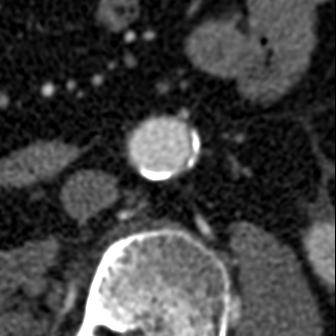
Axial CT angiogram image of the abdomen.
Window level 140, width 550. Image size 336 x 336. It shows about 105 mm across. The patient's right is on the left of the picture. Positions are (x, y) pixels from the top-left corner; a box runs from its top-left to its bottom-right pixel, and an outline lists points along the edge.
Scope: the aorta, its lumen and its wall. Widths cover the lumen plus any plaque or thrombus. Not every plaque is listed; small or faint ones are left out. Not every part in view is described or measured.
FINDINGS
Abdominal aorta outline (150, 118) (176, 118) (196, 134) (198, 151) (194, 161) (166, 179) (144, 177) (128, 155) (128, 140): not aneurysmal, dissected or narrowed, measuring 22 by 19 mm. Patent lumen: (151, 145), about 260 HU. Wall calcification: (156, 176), along the posterior wall.
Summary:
No aneurysm, dissection or stenosis here. Atherosclerosis, with calcified plaque.